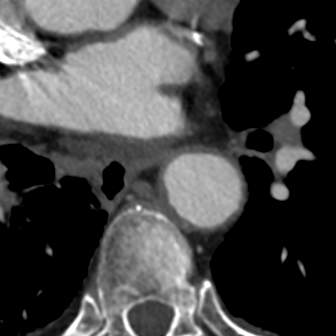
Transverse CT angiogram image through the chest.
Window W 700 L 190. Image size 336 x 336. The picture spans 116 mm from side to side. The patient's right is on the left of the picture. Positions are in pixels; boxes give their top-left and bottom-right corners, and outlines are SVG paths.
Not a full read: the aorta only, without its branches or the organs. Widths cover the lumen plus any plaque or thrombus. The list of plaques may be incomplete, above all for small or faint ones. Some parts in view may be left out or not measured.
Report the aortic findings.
Descending thoracic aorta x1=157 y1=143 x2=243 y2=229: not aneurysmal, dissected or narrowed, 30 x 30 mm. Lumen: outline M183 153L218 155L235 169L241 196L237 208L219 224L197 226L183 218L169 202L163 175L169 164Z. Non-calcified plaque or thrombus: outline M158 178L164 181L168 202L192 224L191 228L177 224L163 210L157 196Z, on the right posterior side; outline M191 143L215 145L228 157L210 152H183L182 147Z, on the anterior side.